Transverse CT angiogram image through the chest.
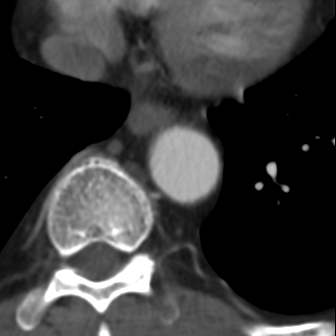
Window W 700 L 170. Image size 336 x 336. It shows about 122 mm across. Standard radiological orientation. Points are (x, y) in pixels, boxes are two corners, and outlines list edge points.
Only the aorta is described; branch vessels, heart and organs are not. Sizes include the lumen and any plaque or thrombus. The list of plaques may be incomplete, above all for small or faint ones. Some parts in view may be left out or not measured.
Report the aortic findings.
Descending thoracic aorta outline (173, 127) (200, 133) (216, 151) (218, 172) (215, 183) (205, 195) (194, 200) (173, 198) (153, 178) (151, 155) (156, 139): no aneurysm, dissection or stenosis, about 26 mm across.